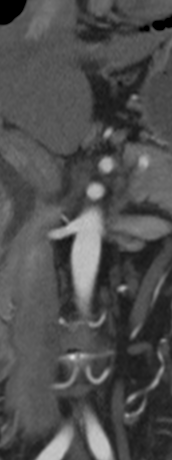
Coronal CT angiogram reformat of the abdominal aorta.
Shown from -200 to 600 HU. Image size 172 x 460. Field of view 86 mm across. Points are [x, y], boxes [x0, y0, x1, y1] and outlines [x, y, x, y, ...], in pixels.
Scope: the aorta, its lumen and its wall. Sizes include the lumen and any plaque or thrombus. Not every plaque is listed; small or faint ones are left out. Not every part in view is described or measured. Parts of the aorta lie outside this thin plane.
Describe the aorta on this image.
Abdominal aorta outline [89, 209, 94, 209, 100, 217, 99, 257, 88, 300, 86, 303, 81, 303, 74, 282, 72, 266, 73, 244, 77, 234, 69, 231, 68, 226]: normal, cut off-center by this plane.